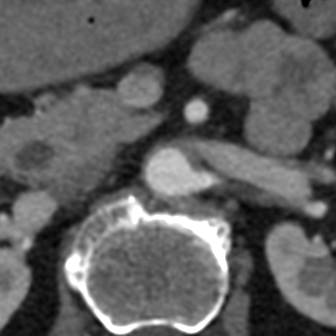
Transverse CT angiography image through the abdomen.
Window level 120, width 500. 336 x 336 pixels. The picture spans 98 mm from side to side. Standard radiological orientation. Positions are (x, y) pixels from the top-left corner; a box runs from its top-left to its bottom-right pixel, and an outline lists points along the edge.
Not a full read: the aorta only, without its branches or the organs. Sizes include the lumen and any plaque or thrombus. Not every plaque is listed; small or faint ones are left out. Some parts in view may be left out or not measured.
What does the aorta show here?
Abdominal aorta: (148, 150)-(191, 193)
- finding: single lumen, without aneurysm or stenosis
- size: diameter about 13 mm
- patent lumen: near 240 HU